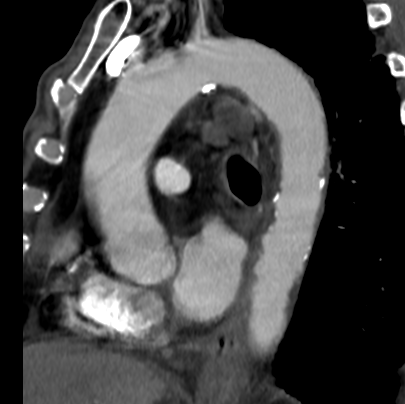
CT angiography, oblique sagittal view along the aortic arch.
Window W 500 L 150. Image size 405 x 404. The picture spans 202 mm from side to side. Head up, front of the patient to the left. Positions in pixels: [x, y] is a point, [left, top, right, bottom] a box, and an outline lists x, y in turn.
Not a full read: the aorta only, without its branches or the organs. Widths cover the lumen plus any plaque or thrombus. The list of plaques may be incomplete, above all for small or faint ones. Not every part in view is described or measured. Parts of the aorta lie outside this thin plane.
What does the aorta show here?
Aorta from the ascending part to the descending thoracic part [86, 29, 327, 363]: not aneurysmal, dissected or narrowed, up to about 32 mm wide on this picture. Non-calcified wall material: outline [252, 269, 258, 277, 253, 286, 250, 285, 249, 276]; outline [250, 288, 252, 289, 252, 313, 249, 324, 252, 339, 265, 349, 280, 330, 284, 332, 284, 338, 275, 344, 275, 355, 269, 359, 268, 363, 252, 363, 245, 356, 245, 345, 250, 339, 243, 326, 243, 312, 246, 309, 247, 290]; outline [297, 271, 300, 272, 299, 280, 295, 282, 298, 287, 295, 289, 295, 298, 287, 325, 283, 328, 283, 309, 286, 305, 287, 292]. Wall calcification: [207, 88]; [276, 198]; [322, 182].